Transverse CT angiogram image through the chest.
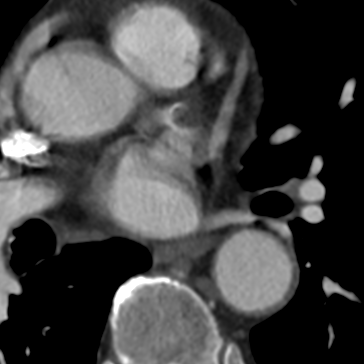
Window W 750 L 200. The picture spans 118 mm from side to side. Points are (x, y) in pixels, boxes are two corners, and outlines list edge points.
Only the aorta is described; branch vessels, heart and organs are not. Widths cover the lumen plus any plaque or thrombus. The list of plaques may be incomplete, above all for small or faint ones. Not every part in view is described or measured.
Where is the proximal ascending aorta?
(117, 77).
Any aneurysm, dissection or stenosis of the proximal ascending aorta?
No dissection or stenosis seen.
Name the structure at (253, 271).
Contrast-filled lumen of the descending thoracic aorta.
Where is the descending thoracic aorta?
(215, 230)-(298, 317).
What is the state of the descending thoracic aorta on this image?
Not aneurysmal, dissected or narrowed.
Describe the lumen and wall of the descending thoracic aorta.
Contrast-filled lumen: about 280 HU.
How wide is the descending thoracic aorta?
Diameter about 28 mm.